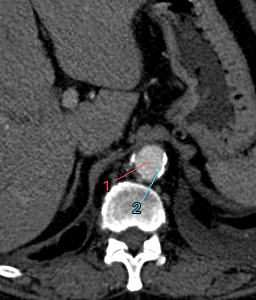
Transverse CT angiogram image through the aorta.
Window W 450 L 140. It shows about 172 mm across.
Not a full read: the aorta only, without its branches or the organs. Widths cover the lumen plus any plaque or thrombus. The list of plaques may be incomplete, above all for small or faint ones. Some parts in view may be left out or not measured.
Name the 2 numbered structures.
1. Patent lumen of the aorta.
2. Wall calcification in the aorta.
No aneurysm, dissection or stenosis here. Atherosclerosis, with calcified plaque.